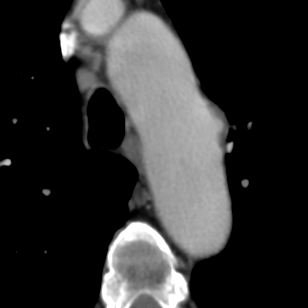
CT angiogram of the upper chest, axial slice.
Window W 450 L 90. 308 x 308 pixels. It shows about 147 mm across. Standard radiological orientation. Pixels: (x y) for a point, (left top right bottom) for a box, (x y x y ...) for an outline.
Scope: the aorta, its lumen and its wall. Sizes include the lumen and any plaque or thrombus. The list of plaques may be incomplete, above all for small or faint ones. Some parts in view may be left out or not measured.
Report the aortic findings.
Aortic arch outline (137 13 149 13 158 18 177 40 193 76 194 87 212 115 221 122 217 142 228 202 228 225 224 240 209 252 191 253 164 223 151 184 142 135 109 75 111 27): mildly dilated, seen along its length, about 36 mm in width. Contrast-filled lumen: about 150 HU.